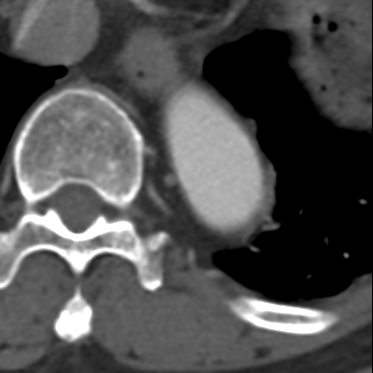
Transverse CT angiography image through the chest.
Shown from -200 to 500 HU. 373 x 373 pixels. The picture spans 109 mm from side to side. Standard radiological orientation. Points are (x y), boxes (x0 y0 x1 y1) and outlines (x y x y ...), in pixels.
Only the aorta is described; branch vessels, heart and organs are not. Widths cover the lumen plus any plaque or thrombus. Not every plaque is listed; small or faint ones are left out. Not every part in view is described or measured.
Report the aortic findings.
Descending aorta (171 96 268 228): not aneurysmal, dissected or narrowed, cut lengthwise, about 24 mm wide. Non-calcified wall material: outline (262 166 268 172 268 203 251 224 237 228 236 224 258 205), about 100 HU.